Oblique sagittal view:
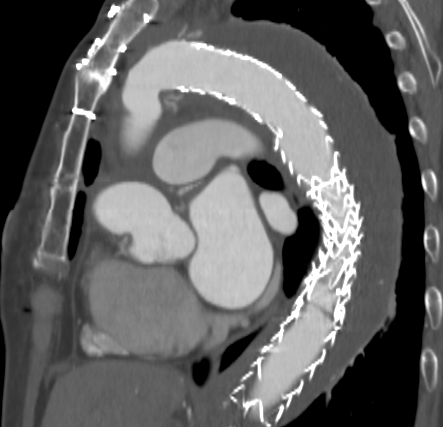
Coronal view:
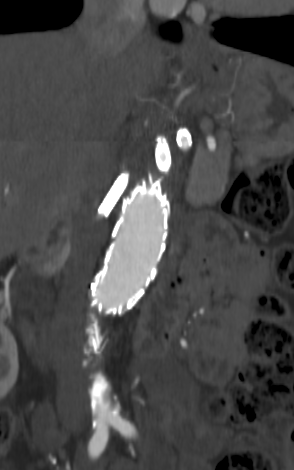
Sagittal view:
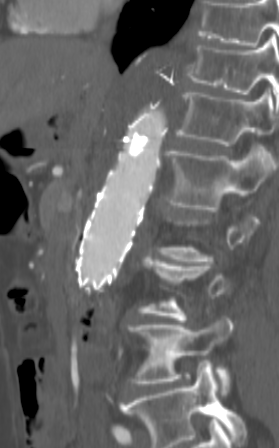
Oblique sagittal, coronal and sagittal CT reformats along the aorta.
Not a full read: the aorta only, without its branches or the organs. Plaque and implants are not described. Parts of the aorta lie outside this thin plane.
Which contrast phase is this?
This is an arterial-phase CT angiogram.
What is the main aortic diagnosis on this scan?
Taken as a whole, the scan shows an aortic aneurysm.